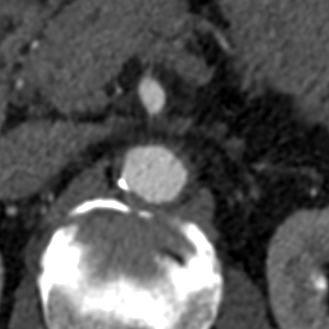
CT angiogram of the abdomen, axial slice.
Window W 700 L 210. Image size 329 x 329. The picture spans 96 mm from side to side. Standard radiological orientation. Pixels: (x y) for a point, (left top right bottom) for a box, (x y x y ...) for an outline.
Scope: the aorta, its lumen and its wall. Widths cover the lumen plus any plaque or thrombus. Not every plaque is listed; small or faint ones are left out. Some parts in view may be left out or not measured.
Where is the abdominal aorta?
(118 145 186 202).
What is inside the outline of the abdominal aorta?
Lumen: near 340 HU. Wall calcification: (122 183), along the right wall.
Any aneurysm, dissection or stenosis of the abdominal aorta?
No aneurysm, dissection or stenosis.
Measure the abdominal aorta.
20 x 17 mm.